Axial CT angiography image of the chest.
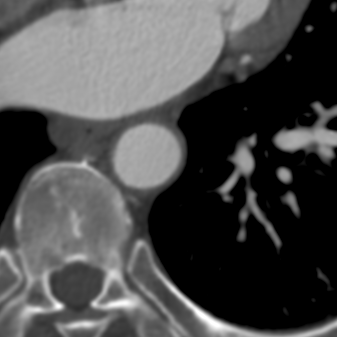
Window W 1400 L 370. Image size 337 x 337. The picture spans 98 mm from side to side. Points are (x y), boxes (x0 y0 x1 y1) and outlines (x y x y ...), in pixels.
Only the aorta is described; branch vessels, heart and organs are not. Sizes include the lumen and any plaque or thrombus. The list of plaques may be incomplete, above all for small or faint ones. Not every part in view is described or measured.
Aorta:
Descending thoracic aorta (112 122 180 188): single lumen, without aneurysm or stenosis, measuring 21 by 19 mm. Contrast-filled lumen: near 570 HU.
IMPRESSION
No aneurysm, dissection or stenosis here.